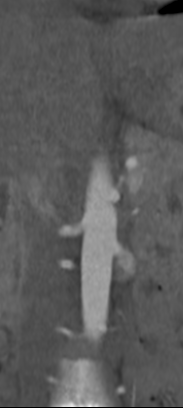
CT angiogram of the abdomen, coronal view.
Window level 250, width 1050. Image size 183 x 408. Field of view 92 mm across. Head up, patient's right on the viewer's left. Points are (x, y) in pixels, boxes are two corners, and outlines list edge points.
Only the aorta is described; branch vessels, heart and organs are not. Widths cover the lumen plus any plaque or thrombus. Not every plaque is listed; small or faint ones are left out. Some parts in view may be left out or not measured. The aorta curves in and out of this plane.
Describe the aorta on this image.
Abdominal aorta (81, 165)-(121, 337): normal, up to about 17 mm wide on this picture.